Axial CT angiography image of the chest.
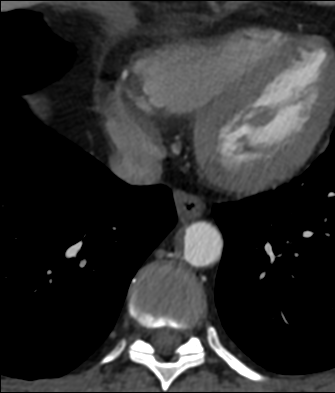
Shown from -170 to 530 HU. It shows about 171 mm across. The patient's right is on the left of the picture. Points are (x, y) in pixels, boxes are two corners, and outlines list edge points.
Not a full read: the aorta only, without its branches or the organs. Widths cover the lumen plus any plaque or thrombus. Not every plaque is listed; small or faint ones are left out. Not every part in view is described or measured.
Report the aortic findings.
Descending thoracic aorta (176, 223)-(220, 265): no aneurysm, dissection or stenosis, measuring 24 by 22 mm. Contrast-filled lumen: near 320 HU. Non-calcified plaque or thrombus: (180, 240), on the right side, near 40 HU.